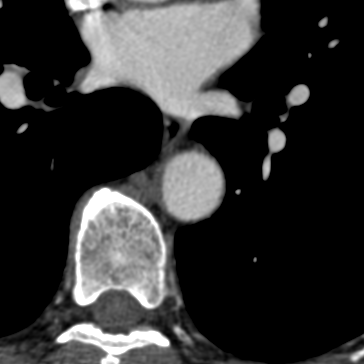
Transverse CT angiogram image through the chest.
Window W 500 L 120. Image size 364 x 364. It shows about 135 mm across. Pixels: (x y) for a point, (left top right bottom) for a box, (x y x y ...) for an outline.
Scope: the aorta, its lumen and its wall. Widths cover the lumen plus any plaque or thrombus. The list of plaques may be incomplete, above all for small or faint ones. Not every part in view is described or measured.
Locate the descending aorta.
(156 148 225 219).
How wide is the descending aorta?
Measuring 27 by 26 mm.
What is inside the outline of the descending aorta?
Patent lumen: outline (192 152 212 160 218 168 220 195 206 214 194 219 181 219 166 206 163 182 168 164 177 155), near 220 HU. Non-calcified plaque or thrombus: outline (181 148 192 150 177 154 167 164 162 198 159 199 156 192 157 168 172 151), along the right anterior wall.
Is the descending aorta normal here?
Single lumen, without aneurysm or stenosis.